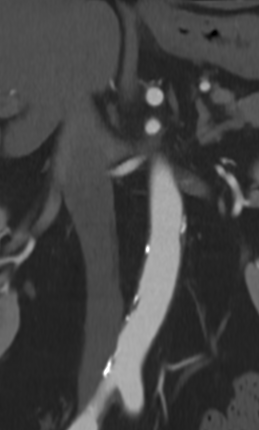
Coronal CT angiography reformat of the abdominal aorta.
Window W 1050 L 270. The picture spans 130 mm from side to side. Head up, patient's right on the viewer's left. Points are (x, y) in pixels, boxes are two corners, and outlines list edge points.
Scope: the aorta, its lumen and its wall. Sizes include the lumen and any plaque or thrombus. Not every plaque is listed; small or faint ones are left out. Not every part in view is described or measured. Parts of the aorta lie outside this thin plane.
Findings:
Abdominal aorta outline (157, 165) (169, 171) (189, 226) (185, 248) (179, 253) (175, 292) (142, 358) (142, 392) (121, 392) (116, 387) (98, 392) (103, 368) (117, 347) (120, 328) (140, 284) (141, 264) (148, 257) (144, 248) (151, 221) (152, 173): no aneurysm, dissection or stenosis, up to about 19 mm wide on this picture. Non-calcified wall material: (182, 239), about 50 HU. Wall calcification: (106, 371); (147, 249).
Conclusion:
No aneurysm, dissection or stenosis here. Atherosclerosis, with calcified and non-calcified wall material.